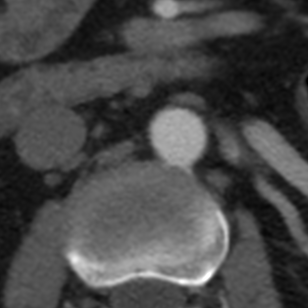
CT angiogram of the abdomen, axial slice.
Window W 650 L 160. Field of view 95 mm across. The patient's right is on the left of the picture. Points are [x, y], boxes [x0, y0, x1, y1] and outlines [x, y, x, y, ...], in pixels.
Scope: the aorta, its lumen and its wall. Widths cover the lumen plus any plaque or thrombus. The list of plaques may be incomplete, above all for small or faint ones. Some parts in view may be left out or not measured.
Findings:
Abdominal aorta outline [165, 111, 187, 111, 202, 126, 202, 147, 187, 164, 171, 164, 154, 144, 154, 122]: single lumen, without aneurysm or stenosis, 17 x 15 mm.
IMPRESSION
No aneurysm, dissection or stenosis here.